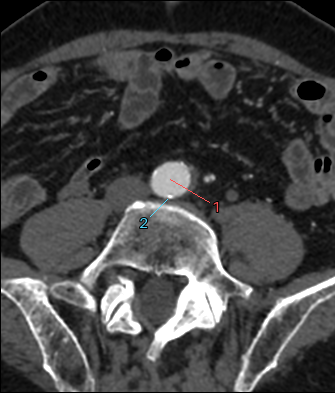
CT angiography of the abdomen, axial slice.
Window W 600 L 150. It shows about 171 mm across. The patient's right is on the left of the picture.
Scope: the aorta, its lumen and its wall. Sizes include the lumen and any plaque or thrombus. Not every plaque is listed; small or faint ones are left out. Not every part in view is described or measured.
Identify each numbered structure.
1. Contrast-filled lumen of the abdominal aorta.
2. Wall calcification in the abdominal aorta.
No aneurysm, dissection or stenosis here. Atherosclerosis, with calcified plaque.